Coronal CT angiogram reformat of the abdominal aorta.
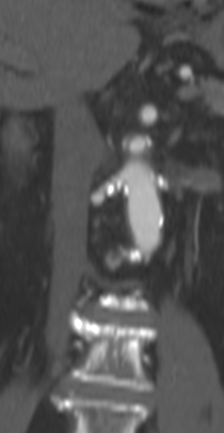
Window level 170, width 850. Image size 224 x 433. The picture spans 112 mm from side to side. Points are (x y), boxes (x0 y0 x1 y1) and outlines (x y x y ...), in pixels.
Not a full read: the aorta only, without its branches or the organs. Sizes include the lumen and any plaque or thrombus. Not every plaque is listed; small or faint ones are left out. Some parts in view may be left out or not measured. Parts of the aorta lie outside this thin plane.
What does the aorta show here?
Abdominal aorta outline (131 162 151 168 158 175 166 178 165 187 155 188 159 208 163 213 163 222 158 230 160 239 144 256 132 256 136 240 129 219 128 195 121 187 112 187 112 180 115 180): single lumen, without aneurysm or stenosis, up to about 16 mm wide on this picture. Calcified plaque: (112 187); (136 254); (160 221); (161 182).